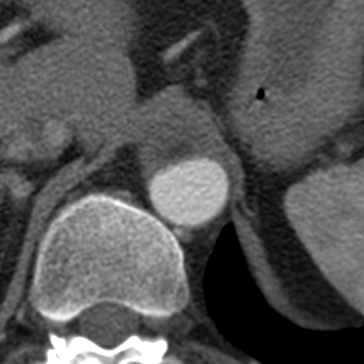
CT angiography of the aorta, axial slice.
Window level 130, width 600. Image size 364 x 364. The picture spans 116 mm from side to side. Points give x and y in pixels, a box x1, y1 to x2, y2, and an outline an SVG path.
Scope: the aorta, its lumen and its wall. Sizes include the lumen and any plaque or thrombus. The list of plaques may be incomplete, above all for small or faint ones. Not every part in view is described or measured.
Aorta:
Aorta x1=139 y1=122 x2=226 y2=225: dissected segment, measuring 34 by 25 mm. True lumen: (x=190, y=192), on the left posterior side, about 260 HU. Non-calcified plaque or thrombus: (x=169, y=145), along the right anterior wall, near 10 HU.
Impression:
Dissection of the aorta.